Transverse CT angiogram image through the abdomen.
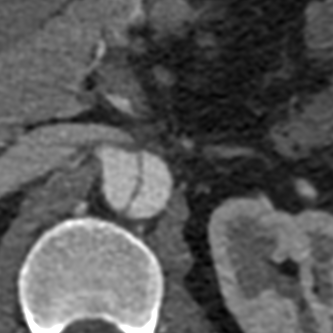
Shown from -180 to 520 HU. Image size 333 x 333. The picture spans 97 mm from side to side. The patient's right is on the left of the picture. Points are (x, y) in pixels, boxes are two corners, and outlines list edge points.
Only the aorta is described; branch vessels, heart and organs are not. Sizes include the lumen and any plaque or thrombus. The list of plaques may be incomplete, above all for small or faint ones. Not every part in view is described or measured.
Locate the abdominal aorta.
Outline (136, 156) (157, 156) (169, 173) (169, 196) (150, 215) (131, 215) (115, 208) (103, 189) (103, 171) (111, 163).
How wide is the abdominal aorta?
Measuring 20 by 18 mm.
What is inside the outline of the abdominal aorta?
True lumen: outline (134, 158) (138, 169) (132, 175) (137, 182) (130, 187) (131, 202) (114, 207) (105, 196) (103, 171) (111, 163), along the right wall, near 290 HU. False lumen: outline (143, 156) (157, 156) (164, 163) (169, 173) (169, 196) (154, 213) (131, 215) (133, 201) (142, 194) (141, 175) (151, 164) (143, 162), on the left side, near 290 HU.
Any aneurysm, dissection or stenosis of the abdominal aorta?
Dissection.